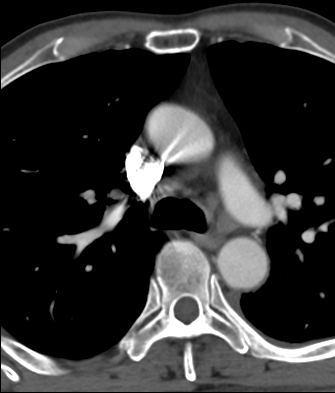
Transverse CT angiography image through the chest.
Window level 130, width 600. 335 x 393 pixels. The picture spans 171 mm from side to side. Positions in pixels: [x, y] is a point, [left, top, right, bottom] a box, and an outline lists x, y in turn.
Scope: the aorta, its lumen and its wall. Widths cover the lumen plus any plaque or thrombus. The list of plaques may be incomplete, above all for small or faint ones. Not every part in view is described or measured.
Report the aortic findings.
Ascending aorta [148, 107, 211, 161]: single lumen, without aneurysm or stenosis, 34 x 28 mm.
Descending thoracic aorta [217, 238, 265, 286]: no aneurysm, dissection or stenosis, measuring 25 by 24 mm.